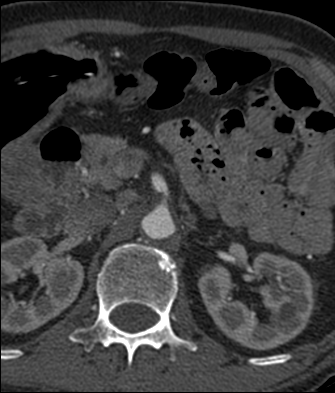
Axial CT angiography image of the abdomen.
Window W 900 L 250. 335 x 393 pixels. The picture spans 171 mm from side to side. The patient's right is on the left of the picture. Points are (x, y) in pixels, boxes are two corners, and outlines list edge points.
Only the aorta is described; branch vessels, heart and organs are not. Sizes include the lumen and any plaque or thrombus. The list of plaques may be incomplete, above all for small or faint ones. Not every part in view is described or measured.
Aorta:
Abdominal aorta outline (158, 206) (164, 206) (167, 209) (172, 220) (173, 231) (167, 236) (152, 237) (145, 232) (143, 220): not aneurysmal, dissected or narrowed, diameter about 16 mm. Patent lumen: near 350 HU.
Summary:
No aneurysm, dissection or stenosis here.